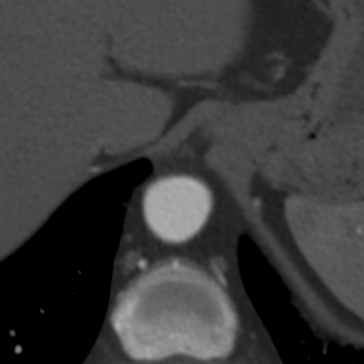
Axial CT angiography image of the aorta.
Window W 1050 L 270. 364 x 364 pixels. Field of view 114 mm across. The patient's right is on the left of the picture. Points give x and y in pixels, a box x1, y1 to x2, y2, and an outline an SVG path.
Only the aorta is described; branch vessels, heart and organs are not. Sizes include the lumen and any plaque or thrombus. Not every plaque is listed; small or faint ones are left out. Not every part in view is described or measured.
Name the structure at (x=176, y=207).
Lumen of the aorta.
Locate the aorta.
x1=146 y1=177 x2=209 y2=240.
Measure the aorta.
21 x 19 mm.
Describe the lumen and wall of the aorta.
Lumen: about 430 HU.
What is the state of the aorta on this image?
Not aneurysmal, dissected or narrowed.